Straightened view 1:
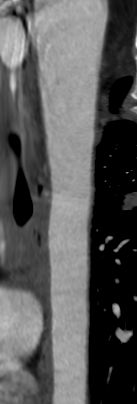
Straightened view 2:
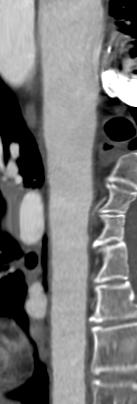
CT angiogram: the aorta straightened along its center line, two perpendicular views.
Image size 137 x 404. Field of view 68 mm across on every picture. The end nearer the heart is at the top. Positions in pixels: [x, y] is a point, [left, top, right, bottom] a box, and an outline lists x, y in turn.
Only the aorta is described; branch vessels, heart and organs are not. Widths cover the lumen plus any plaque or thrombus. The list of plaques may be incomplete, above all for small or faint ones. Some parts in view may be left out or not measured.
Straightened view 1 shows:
Aorta from the ascending part to the descending thoracic part outline [35, 0, 105, 0, 106, 8, 95, 73, 93, 140, 89, 151, 88, 210, 92, 222, 85, 254, 84, 403, 54, 403, 52, 264, 46, 220, 53, 183, 41, 97, 39, 52, 32, 31, 32, 19, 37, 11]: no aneurysm, dissection or stenosis, greatest width here about 34 mm. Non-calcified plaque or thrombus: [89, 221].
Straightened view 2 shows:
Aorta from the ascending part to the descending thoracic part [39, 0, 102, 403]: single lumen, without aneurysm or stenosis, greatest width here about 30 mm. Non-calcified plaque or thrombus: [48, 233]; [89, 225].
Conclusion:
No aneurysm, dissection or stenosis here. Atherosclerosis, with non-calcified plaque or thrombus.